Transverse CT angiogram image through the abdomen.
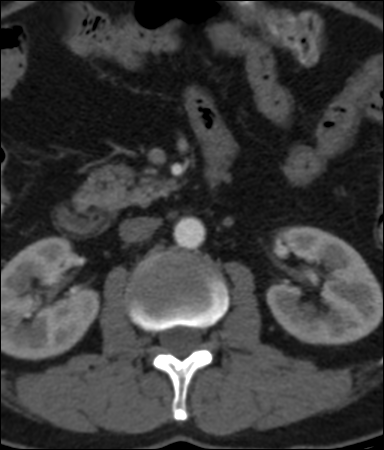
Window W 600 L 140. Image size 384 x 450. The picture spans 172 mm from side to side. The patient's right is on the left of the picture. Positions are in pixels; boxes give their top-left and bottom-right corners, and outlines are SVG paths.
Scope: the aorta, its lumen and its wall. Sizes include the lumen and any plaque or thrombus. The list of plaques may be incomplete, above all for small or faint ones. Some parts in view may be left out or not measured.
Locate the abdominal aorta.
x1=176 y1=219 x2=203 y2=246.
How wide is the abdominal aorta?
About 13 mm across.
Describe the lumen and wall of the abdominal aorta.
Lumen: near 250 HU.
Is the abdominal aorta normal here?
Not aneurysmal, dissected or narrowed.